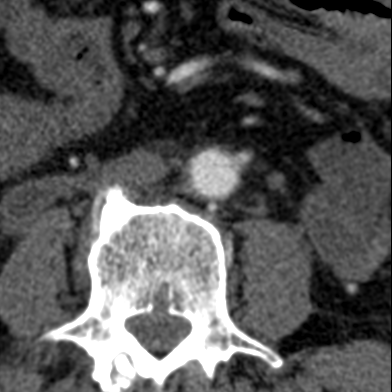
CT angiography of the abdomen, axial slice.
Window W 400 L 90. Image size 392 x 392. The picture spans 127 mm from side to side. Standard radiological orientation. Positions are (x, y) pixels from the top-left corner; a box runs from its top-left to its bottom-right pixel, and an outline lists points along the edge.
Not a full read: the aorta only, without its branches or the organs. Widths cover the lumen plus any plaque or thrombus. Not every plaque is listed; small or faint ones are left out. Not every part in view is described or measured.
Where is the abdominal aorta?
(192, 151)-(234, 196).
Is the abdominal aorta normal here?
Not aneurysmal, dissected or narrowed.
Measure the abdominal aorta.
Measuring 15 by 14 mm.
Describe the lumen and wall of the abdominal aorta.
Lumen: about 190 HU.